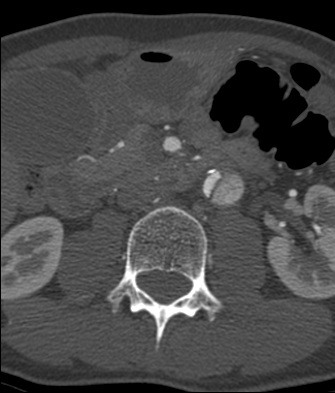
Axial CT angiogram image of the abdomen.
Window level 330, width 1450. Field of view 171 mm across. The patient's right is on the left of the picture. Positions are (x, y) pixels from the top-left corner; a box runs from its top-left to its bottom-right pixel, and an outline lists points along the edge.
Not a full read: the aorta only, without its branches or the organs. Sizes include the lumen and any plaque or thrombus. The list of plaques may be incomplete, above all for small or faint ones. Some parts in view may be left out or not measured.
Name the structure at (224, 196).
False lumen of the abdominal aorta.
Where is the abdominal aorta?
Outline (208, 169) (229, 170) (240, 177) (243, 182) (243, 191) (234, 203) (218, 205) (203, 193) (203, 182).
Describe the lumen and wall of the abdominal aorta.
True lumen: (210, 180), along the right anterior wall, near 610 HU. False lumen: (224, 196), on the left posterior side, near 360 HU.
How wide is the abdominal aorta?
Measuring 22 by 19 mm.
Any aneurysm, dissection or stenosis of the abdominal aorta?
Dissection, with two lumens.